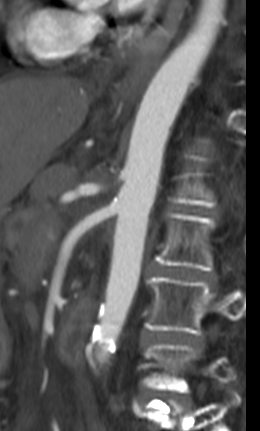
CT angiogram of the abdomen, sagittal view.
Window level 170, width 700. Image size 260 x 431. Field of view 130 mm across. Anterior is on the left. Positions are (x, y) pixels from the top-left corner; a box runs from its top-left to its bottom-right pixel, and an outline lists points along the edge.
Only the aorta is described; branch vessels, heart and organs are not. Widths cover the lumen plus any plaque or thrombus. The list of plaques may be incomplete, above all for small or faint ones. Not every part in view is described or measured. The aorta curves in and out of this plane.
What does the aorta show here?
Aorta from the descending thoracic part to the abdominal part outline (207, 0) (221, 0) (220, 14) (167, 128) (160, 187) (148, 211) (138, 277) (115, 351) (99, 357) (92, 331) (107, 297) (119, 218) (110, 204) (124, 182) (120, 176) (137, 114) (160, 68) (196, 32): single lumen, without aneurysm or stenosis, up to about 17 mm wide on this picture. Calcified plaque: (96, 331); (102, 310); (112, 347); (115, 200).